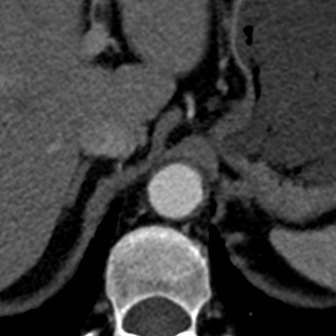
Transverse CT angiogram image through the aorta.
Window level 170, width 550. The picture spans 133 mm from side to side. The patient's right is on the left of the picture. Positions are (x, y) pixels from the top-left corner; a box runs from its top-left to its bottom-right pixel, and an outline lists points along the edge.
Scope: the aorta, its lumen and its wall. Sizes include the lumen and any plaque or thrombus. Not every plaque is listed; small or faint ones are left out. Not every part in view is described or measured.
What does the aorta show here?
Aorta (149, 164)-(202, 217): single lumen, without aneurysm or stenosis, diameter about 21 mm.